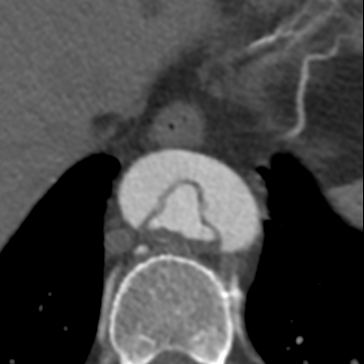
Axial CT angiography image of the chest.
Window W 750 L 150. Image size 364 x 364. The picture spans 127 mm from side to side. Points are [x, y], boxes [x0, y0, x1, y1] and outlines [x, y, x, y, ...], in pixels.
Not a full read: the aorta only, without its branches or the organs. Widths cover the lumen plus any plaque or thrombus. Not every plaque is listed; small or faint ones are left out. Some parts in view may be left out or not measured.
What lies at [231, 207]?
False lumen of the descending aorta.
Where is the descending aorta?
[120, 150, 257, 251].
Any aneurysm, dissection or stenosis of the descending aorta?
Dissection, with two lumens.
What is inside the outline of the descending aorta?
True lumen: outline [178, 185, 190, 185, 196, 191, 199, 224, 211, 229, 213, 237, 210, 240, 188, 238, 180, 230, 165, 226, 151, 226, 151, 219, 166, 207, 168, 195], on the right posterior side. False lumen: [231, 207], near 300 HU. Non-calcified wall material: outline [170, 185, 175, 189, 167, 195, 161, 212, 150, 219, 150, 226, 180, 231, 188, 239, 205, 241, 210, 241, 214, 233, 219, 232, 223, 239, 220, 249, 199, 251, 182, 243, 164, 245, 141, 230, 140, 223, 156, 207, 158, 197], on the right posterior side, near 40 HU.
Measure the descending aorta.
About 34 mm wide, cut at a slant.